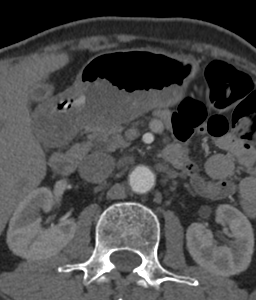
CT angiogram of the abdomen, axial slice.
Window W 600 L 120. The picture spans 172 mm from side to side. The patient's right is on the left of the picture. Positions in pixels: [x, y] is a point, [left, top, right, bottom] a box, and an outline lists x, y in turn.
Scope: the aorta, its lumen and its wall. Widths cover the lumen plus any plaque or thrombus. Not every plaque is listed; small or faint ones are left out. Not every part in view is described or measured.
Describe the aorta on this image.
Abdominal aorta: [129, 165, 157, 193]
- finding: not aneurysmal, dissected or narrowed
- size: diameter about 20 mm
- patent lumen: outline [137, 167, 144, 167, 153, 175, 153, 183, 148, 189, 142, 192, 134, 190, 130, 183, 130, 175], about 220 HU